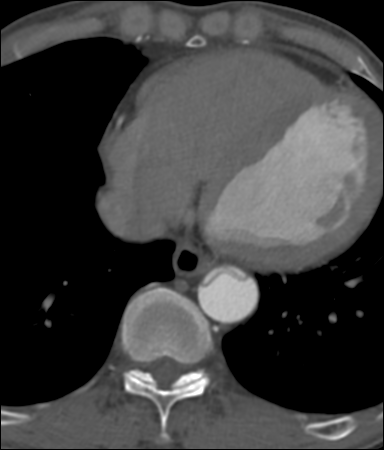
CT angiography of the chest, axial slice.
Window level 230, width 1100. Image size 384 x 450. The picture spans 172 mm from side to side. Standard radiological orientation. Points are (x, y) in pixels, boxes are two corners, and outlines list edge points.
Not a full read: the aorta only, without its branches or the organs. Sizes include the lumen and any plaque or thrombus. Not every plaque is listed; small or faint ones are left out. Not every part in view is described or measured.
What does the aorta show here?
Descending aorta: (198, 269)-(257, 321)
- finding: dissection, with two lumens
- size: 26 x 24 mm
- true lumen: (210, 276), on the right anterior side; (238, 273), on the left anterior side
- false lumen: (227, 299), about 480 HU